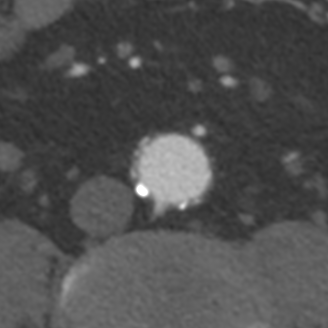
CT angiogram of the abdomen, axial slice.
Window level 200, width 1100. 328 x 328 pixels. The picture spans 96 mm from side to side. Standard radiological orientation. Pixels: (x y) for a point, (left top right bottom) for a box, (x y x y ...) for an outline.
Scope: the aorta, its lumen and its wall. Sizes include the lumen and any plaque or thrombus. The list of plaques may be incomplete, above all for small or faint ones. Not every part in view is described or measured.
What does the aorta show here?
Abdominal aorta (134 135 208 208): not aneurysmal, dissected or narrowed, 23 x 21 mm. Calcified plaque: (141 191), on the right posterior side; (182 205), along the posterior wall.